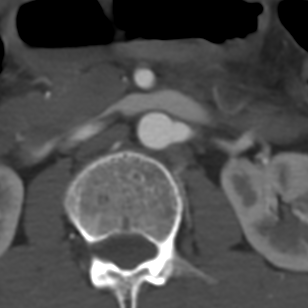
Axial CT angiogram image of the abdomen.
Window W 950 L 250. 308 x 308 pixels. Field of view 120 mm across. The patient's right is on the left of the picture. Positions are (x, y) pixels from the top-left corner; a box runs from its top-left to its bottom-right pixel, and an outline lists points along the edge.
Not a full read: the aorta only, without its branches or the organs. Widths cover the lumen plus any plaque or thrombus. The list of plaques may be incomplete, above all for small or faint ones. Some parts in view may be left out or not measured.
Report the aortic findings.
Abdominal aorta (139, 114)-(186, 147): normal, short axis about 13 mm (oblique cut). Contrast-filled lumen: near 410 HU.